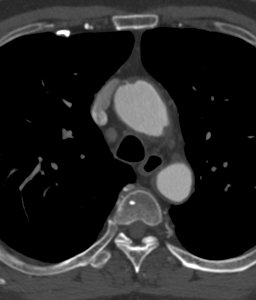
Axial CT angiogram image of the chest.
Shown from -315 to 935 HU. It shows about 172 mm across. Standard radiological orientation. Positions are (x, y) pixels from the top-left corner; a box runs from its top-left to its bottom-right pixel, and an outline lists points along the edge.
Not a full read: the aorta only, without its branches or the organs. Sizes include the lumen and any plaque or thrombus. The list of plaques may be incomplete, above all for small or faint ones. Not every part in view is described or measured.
Aorta:
Ascending aorta outline (137, 82) (144, 82) (149, 85) (158, 96) (164, 108) (165, 122) (157, 134) (136, 129) (119, 113) (115, 102) (117, 90) (121, 86): no aneurysm, dissection or stenosis, about 28 mm wide, cut at a slant. Lumen: about 440 HU.
Descending thoracic aorta outline (173, 165) (183, 165) (189, 172) (190, 184) (188, 192) (181, 199) (172, 199) (168, 197) (160, 190) (158, 185) (159, 174): no aneurysm, dissection or stenosis, 24 x 22 mm. Lumen: about 480 HU.
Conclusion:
No aneurysm, dissection or stenosis here.